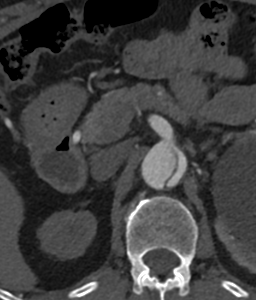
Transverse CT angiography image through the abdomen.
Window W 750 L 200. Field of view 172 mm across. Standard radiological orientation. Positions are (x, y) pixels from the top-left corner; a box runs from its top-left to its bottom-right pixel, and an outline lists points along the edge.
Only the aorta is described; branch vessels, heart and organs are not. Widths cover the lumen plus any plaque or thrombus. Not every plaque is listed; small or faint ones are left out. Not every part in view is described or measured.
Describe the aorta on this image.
Abdominal aorta (143, 141)-(185, 187): dissected, with a true and a false lumen, about 28 mm wide, cut at a slant. True lumen: outline (178, 151) (180, 151) (185, 158) (185, 167) (178, 180) (173, 185) (168, 185) (169, 180) (175, 174) (179, 166), on the left side, about 310 HU. False lumen: (157, 165), along the right wall, about 280 HU.